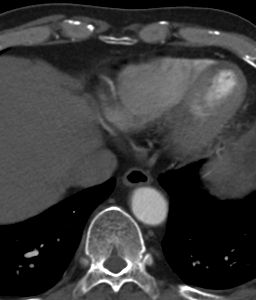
Transverse CT angiography image through the chest.
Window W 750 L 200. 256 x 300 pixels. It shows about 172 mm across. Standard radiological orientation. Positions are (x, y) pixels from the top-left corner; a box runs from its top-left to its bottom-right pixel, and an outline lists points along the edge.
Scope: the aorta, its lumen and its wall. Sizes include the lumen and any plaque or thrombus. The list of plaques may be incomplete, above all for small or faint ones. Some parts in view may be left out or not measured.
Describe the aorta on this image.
[{"segment": "descending thoracic aorta", "location": "(132, 187)-(166, 224)", "finding": "single lumen, without aneurysm or stenosis", "size": "short axis about 22 mm (oblique cut)"}]